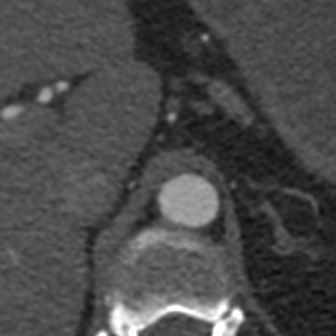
Transverse CT angiography image through the aorta.
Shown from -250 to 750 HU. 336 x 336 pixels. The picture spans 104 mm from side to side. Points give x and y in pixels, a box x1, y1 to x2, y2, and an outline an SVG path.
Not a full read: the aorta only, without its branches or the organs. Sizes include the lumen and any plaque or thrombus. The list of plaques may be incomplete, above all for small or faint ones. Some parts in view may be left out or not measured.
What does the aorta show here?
Aorta x1=160 y1=174 x2=215 y2=225: unremarkable, 18 x 16 mm. Lumen: near 360 HU.